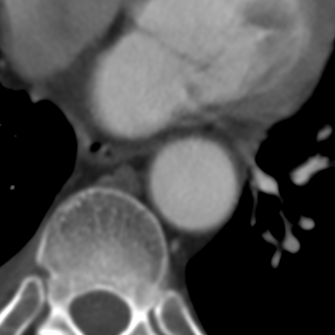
CT angiography of the chest, axial slice.
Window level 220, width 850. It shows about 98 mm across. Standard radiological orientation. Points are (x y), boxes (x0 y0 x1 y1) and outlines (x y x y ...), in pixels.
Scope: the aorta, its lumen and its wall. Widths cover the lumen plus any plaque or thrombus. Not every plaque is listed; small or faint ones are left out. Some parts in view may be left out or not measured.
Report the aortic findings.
[{"segment": "descending thoracic aorta", "location": "(153 142 233 226)", "finding": "single lumen, without aneurysm or stenosis", "size": "diameter about 24 mm"}]